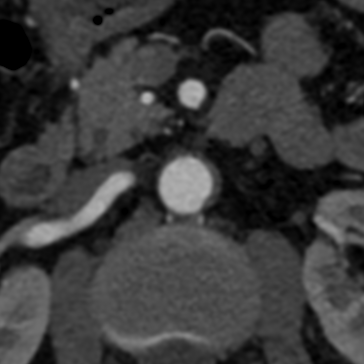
CT angiogram of the abdomen, axial slice.
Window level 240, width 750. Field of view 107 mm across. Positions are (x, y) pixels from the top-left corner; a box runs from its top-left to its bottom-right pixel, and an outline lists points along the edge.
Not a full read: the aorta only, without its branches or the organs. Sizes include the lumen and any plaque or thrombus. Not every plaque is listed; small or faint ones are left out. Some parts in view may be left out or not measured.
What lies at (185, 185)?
Lumen of the abdominal aorta.
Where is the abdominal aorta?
(159, 159)-(210, 213).
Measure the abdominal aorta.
Diameter about 16 mm.
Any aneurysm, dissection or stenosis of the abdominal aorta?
Not aneurysmal, dissected or narrowed.
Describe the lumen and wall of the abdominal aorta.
Lumen: near 360 HU.